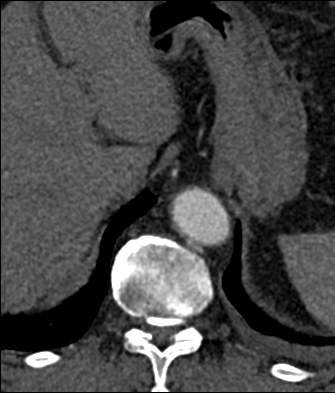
Transverse CT angiography image through the aorta.
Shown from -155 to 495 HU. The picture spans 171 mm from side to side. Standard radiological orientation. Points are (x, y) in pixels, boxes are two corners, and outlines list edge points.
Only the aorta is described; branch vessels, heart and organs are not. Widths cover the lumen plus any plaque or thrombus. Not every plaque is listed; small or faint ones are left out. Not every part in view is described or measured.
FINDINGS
Aorta (174, 190)-(227, 243): single lumen, without aneurysm or stenosis, short axis about 24 mm (oblique cut). Lumen: near 270 HU.
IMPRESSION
No aneurysm, dissection or stenosis here.